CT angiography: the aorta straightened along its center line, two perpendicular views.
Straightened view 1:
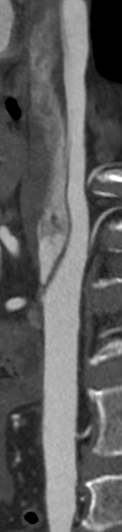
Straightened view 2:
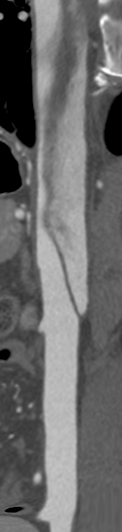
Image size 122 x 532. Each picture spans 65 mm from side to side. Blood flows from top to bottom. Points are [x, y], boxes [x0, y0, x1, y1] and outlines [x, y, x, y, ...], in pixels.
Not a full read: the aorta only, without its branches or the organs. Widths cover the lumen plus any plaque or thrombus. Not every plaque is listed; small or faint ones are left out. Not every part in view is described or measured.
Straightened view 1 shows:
Aorta from the descending thoracic part to the abdominal part [29, 0, 88, 326]: dissection, up to about 30 mm wide on this picture. True lumen: [61, 299], near 420 HU. False lumen: outline [45, 15, 51, 17, 44, 31, 51, 43, 46, 59, 49, 65, 45, 70, 45, 82, 54, 98, 54, 105, 60, 110, 60, 125, 53, 123, 53, 113, 44, 102, 37, 105, 31, 97, 33, 63, 30, 60, 30, 41, 35, 27, 41, 24]; outline [57, 232, 64, 233, 65, 240, 50, 267, 46, 280, 42, 282, 39, 238, 47, 234, 52, 237]; outline [60, 138, 64, 142, 62, 148, 65, 169, 63, 203, 66, 211, 66, 222, 59, 221, 56, 212, 51, 208, 54, 192, 53, 181, 57, 174, 55, 156, 60, 145, 58, 142]. Non-calcified wall material: outline [44, 104, 61, 131, 51, 205, 43, 219, 48, 222, 54, 211, 64, 230, 52, 235, 42, 234, 39, 225, 33, 228, 38, 216, 31, 190, 38, 182, 29, 173, 36, 145, 30, 114]; outline [34, 0, 62, 0, 66, 136, 63, 135, 61, 110, 55, 105, 53, 90, 47, 88, 47, 69, 53, 63, 48, 58, 53, 48, 46, 27, 53, 17, 45, 14, 34, 26, 31, 17].
Abdominal aorta [43, 318, 78, 531]: no aneurysm, dissection or stenosis, up to about 18 mm wide on this picture.
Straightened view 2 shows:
Aorta from the descending thoracic part to the abdominal part [33, 0, 90, 323]: dissection, with two lumens, up to about 26 mm wide on this picture. True lumen: [47, 16]; [55, 294]. False lumen: [69, 187]; [73, 6]. Non-calcified wall material: [64, 56]; [85, 7].
Abdominal aorta [38, 321, 78, 531]: no aneurysm, dissection or stenosis, up to about 17 mm wide on this picture.
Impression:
Dissection of the descending aorta and abdominal aorta.